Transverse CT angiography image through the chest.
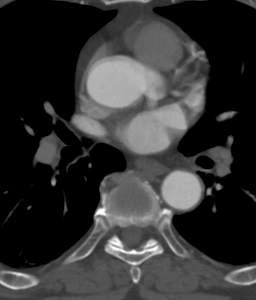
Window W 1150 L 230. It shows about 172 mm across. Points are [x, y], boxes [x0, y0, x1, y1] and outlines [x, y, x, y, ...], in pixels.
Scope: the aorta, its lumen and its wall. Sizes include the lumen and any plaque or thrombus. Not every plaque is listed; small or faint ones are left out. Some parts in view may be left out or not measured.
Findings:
Ascending aorta [87, 56, 161, 108]: no aneurysm, dissection or stenosis, about 34 mm wide, cut at a slant.
Descending thoracic aorta [162, 171, 200, 209]: normal, about 26 mm across.
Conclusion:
No aneurysm, dissection or stenosis here.